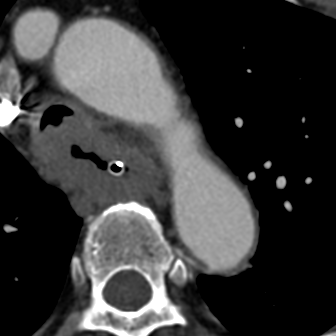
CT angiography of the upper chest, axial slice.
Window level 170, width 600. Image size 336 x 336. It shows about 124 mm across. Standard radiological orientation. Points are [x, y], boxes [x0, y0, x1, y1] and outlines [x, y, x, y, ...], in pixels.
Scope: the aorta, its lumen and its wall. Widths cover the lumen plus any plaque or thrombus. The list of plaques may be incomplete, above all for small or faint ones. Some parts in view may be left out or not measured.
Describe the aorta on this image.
Aortic arch: outline [88, 19, 121, 26, 154, 54, 161, 79, 174, 97, 178, 118, 192, 130, 196, 152, 245, 199, 252, 219, 252, 240, 234, 265, 212, 267, 182, 239, 173, 197, 175, 170, 166, 154, 162, 130, 97, 109, 57, 76, 55, 56, 62, 36]
- finding: single lumen, without aneurysm or stenosis
- size: cut lengthwise, about 30 mm wide
- patent lumen: about 250 HU